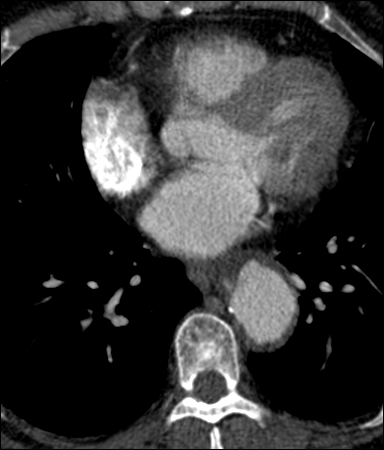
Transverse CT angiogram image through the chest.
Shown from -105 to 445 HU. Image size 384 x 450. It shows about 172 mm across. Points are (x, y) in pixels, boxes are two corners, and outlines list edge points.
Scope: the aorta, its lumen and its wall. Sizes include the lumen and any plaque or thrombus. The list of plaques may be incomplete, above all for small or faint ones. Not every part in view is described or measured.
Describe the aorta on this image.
Descending thoracic aorta (218, 251)-(294, 347): wider than usual, short axis about 31 mm (oblique cut). Lumen: (260, 298), near 240 HU. Non-calcified plaque or thrombus: (231, 270), along the right anterior wall; (242, 331), on the posterior side; (267, 344), on the left posterior side. Calcified plaque: (231, 310), along the right wall.